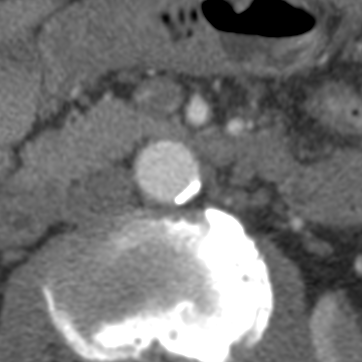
CT angiography of the abdomen, axial slice.
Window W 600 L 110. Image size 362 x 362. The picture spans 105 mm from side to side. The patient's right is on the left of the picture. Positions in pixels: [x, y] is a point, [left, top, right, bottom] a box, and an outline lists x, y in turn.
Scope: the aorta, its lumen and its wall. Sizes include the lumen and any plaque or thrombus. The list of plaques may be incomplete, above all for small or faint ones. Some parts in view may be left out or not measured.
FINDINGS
Abdominal aorta outline [158, 135, 188, 140, 203, 162, 203, 184, 179, 206, 158, 206, 146, 201, 132, 180, 137, 149]: not aneurysmal, dissected or narrowed, diameter about 21 mm. Contrast-filled lumen: outline [160, 140, 181, 142, 198, 163, 198, 171, 191, 173, 170, 201, 148, 196, 136, 176, 139, 154]. Wall calcification: [181, 198], on the left posterior side.
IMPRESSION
No aneurysm, dissection or stenosis here. Atherosclerosis, with calcified plaque.